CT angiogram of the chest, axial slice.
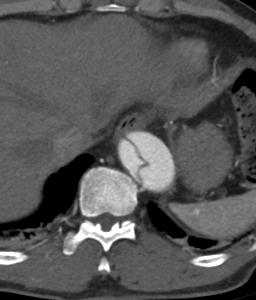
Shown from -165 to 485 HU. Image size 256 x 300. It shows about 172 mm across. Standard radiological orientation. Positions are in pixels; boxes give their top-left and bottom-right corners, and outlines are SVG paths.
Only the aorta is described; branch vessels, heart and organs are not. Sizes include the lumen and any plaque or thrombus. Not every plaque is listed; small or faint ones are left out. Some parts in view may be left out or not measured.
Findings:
Descending thoracic aorta x1=119 y1=132 x2=173 y2=189: dissected, with a true and a false lumen, short axis about 30 mm (oblique cut). True lumen: outline M123 140L128 141L136 151L134 157L138 172L134 177L120 157L119 146Z, along the right wall; outline M135 132L144 133L137 146L127 136Z, on the right anterior side. False lumen: (x=139, y=162), on the right side; outline M145 133L158 139L166 147L171 156L173 163L172 178L162 189H149L145 187L139 173V170L148 166L150 163L146 161L137 150Z, along the left wall.
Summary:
Dissection of the descending thoracic aorta.